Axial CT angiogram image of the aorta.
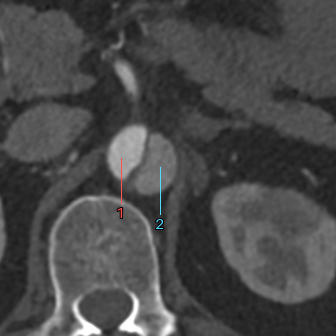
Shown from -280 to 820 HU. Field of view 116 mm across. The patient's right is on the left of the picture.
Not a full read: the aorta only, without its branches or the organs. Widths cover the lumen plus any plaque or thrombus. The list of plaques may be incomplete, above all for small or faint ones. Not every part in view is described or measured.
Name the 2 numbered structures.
1. True lumen of the aorta.
2. False lumen of the aorta.
Dissection of the aorta.